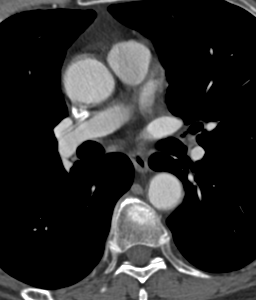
CT angiography of the chest, axial slice.
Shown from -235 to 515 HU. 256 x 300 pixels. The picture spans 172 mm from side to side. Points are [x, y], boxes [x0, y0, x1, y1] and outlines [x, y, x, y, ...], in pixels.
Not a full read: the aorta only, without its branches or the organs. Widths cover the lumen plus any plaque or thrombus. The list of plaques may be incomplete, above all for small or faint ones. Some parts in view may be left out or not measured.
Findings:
Ascending aorta [64, 55, 113, 107]: not aneurysmal, dissected or narrowed, diameter about 34 mm. Lumen: near 290 HU.
Descending thoracic aorta [148, 173, 181, 209]: not aneurysmal, dissected or narrowed, about 24 mm across.
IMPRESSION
No aneurysm, dissection or stenosis here.